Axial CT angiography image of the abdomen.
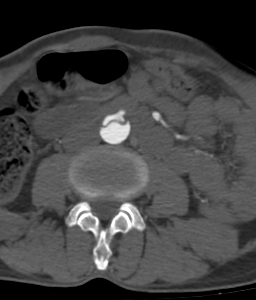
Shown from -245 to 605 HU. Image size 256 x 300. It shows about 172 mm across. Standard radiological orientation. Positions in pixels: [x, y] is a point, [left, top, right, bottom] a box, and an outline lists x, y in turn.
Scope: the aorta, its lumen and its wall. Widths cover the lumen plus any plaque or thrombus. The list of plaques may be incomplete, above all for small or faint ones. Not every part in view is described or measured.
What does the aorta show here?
Abdominal aorta [101, 113, 129, 143]: dissected, with a true and a false lumen, about 20 mm across. True lumen: outline [117, 113, 122, 115, 123, 120, 111, 119, 106, 124, 103, 124, 107, 116], on the anterior side. False lumen: outline [117, 122, 121, 125, 127, 123, 129, 125, 129, 131, 126, 137, 120, 142, 110, 143, 101, 136, 101, 129, 108, 124], along the posterior wall, about 500 HU.